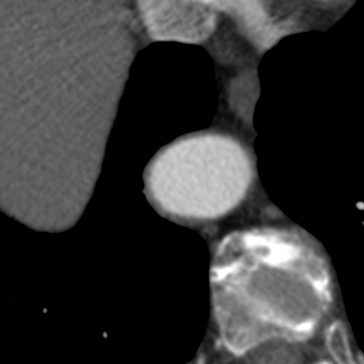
CT angiography of the chest, axial slice.
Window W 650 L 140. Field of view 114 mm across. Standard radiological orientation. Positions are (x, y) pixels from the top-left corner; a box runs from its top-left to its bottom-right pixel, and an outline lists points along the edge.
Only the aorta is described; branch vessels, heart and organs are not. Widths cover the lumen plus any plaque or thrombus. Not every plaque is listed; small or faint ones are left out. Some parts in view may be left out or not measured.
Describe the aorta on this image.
Descending thoracic aorta (153, 136)-(248, 223): not aneurysmal, dissected or narrowed, short axis about 26 mm (oblique cut). Patent lumen: about 300 HU. Non-calcified wall material: (181, 217), on the posterior side.